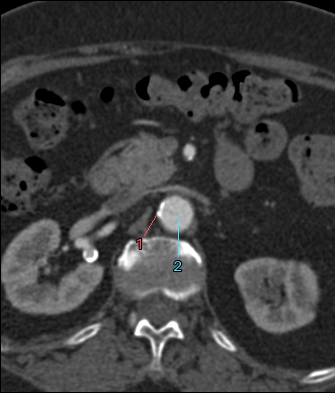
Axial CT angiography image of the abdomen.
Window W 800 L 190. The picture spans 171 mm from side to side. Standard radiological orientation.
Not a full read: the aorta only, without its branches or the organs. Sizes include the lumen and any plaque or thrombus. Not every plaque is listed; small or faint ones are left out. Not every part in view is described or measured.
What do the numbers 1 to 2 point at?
1. Calcified plaque in the abdominal aorta.
2. Patent lumen of the abdominal aorta.
No aneurysm, dissection or stenosis here. Atherosclerosis, with aortic wall calcification.